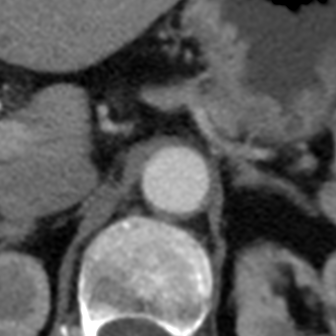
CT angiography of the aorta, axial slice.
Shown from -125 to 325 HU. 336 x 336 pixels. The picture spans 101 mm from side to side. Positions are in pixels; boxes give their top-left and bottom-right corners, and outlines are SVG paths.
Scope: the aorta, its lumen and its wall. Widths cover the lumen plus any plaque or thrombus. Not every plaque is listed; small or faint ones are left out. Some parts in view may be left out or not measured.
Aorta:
Aorta x1=145 y1=148 x2=206 y2=210: not aneurysmal, dissected or narrowed, about 19 mm across.
Conclusion:
No aneurysm, dissection or stenosis here.